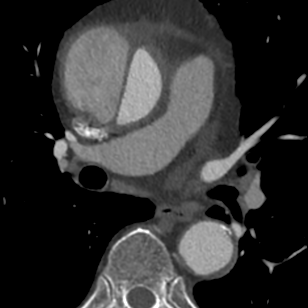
Axial CT angiogram image of the chest.
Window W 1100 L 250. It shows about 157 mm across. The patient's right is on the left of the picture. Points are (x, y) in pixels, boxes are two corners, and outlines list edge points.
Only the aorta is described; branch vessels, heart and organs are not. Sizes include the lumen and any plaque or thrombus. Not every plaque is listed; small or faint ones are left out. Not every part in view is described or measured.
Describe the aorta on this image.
[{"segment": "ascending aorta", "location": "(65, 29)-(160, 125)", "finding": "dissection", "size": "53 x 44 mm", "true lumen": "(142, 89), on the left side", "false lumen": "outline (97, 29) (113, 30) (126, 42) (127, 47) (118, 101) (114, 106) (113, 117) (106, 122) (101, 122) (87, 109) (78, 108) (68, 98) (65, 86) (65, 63) (69, 51) (81, 35), on the right side, about 270 HU"},
{"segment": "descending aorta", "location": "(179, 221)-(232, 273)", "finding": "no aneurysm, dissection or stenosis", "size": "about 27 mm across", "contrast-filled lumen": "about 410 HU"}]
Stanford type A dissection, since it involves the ascending aorta.